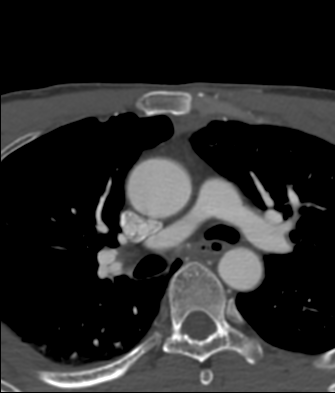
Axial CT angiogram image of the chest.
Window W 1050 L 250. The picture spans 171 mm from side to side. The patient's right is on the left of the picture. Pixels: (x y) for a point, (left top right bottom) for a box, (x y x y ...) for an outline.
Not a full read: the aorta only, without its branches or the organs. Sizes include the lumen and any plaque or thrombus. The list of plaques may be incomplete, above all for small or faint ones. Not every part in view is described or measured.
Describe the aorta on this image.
Ascending aorta outline (150 159 172 161 189 178 189 198 181 209 171 215 149 216 143 214 135 209 128 196 127 186 131 173 139 164): no aneurysm, dissection or stenosis, measuring 33 by 30 mm. Contrast-filled lumen: near 390 HU.
Descending thoracic aorta outline (237 248 250 250 261 265 260 278 249 289 236 289 228 285 219 274 219 263 224 254): normal, 22 x 21 mm. Contrast-filled lumen: near 400 HU.